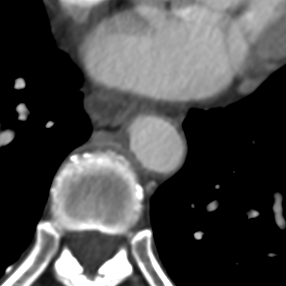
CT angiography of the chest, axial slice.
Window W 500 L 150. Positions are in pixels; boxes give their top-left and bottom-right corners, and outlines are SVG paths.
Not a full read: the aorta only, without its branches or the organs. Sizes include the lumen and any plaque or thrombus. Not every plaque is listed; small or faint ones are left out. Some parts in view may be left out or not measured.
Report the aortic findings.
Descending thoracic aorta: x1=130 y1=118 x2=181 y2=172
- finding: not aneurysmal, dissected or narrowed
- contrast-filled lumen: near 230 HU